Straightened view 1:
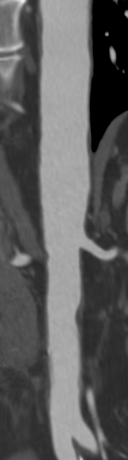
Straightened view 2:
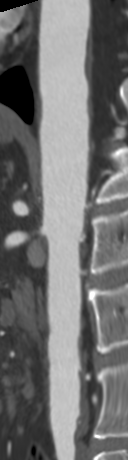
CT angiogram: the aorta straightened along its center line, two perpendicular views.
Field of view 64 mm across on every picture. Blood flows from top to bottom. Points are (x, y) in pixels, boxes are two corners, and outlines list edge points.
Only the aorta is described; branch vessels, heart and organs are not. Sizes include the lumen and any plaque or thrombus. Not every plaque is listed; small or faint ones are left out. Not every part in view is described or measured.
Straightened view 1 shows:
Aorta from the descending thoracic part to the abdominal part (37, 0)-(91, 459): single lumen, without aneurysm or stenosis, greatest width here about 26 mm. Non-calcified wall material: outline (38, 16) (41, 17) (42, 25) (41, 55) (37, 53); (78, 318).
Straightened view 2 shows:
Aorta from the descending thoracic part to the abdominal part (37, 0)-(91, 459): no aneurysm, dissection or stenosis, up to about 26 mm wide on this picture. Non-calcified wall material: (88, 62).
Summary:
No aneurysm, dissection or stenosis here. Atherosclerosis, with non-calcified plaque or thrombus.